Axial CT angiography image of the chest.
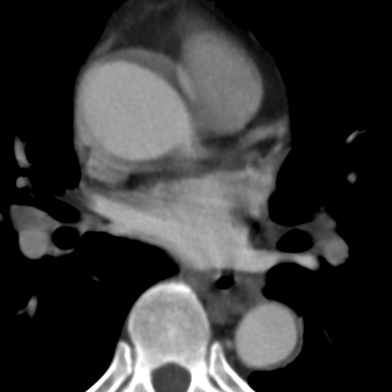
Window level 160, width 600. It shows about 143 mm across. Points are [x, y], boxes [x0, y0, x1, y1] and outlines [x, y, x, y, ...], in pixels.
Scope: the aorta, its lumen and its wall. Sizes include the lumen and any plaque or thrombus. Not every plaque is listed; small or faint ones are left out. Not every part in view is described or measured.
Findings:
Ascending aorta outline [111, 62, 127, 62, 147, 69, 174, 90, 190, 119, 192, 138, 186, 148, 173, 148, 147, 159, 125, 159, 108, 153, 97, 144, 81, 111, 82, 85, 86, 75, 97, 64]: single lumen, without dissection or stenosis; this cut does not show the true width, short axis about 33 mm (oblique cut).
Descending aorta outline [260, 303, 281, 303, 291, 309, 301, 322, 301, 344, 295, 354, 282, 363, 248, 365, 237, 350, 237, 332, 241, 322, 248, 311]: not aneurysmal, dissected or narrowed, measuring 25 by 23 mm. Patent lumen: near 240 HU. Non-calcified wall material: [297, 324], on the left side, about 80 HU.
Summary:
No dissection or stenosis here. Non-calcified plaque or thrombus.